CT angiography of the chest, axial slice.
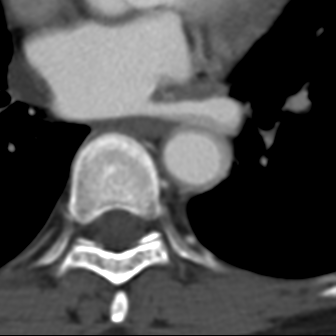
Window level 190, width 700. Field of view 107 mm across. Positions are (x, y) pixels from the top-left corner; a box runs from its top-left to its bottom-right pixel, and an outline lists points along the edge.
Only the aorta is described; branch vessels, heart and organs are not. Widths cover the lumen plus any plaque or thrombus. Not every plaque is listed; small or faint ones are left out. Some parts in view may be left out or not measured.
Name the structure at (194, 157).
Patent lumen of the descending aorta.
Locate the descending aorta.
(165, 130)-(225, 184).
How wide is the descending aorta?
Measuring 20 by 17 mm.
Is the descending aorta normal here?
Single lumen, without aneurysm or stenosis.
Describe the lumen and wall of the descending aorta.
Patent lumen: near 340 HU.